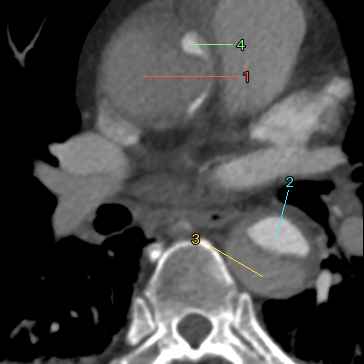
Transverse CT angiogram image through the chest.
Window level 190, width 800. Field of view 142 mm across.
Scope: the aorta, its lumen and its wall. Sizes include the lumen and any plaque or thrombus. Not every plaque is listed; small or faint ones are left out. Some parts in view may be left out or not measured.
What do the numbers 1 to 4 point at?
1. False lumen of the ascending aorta.
2. True lumen of the descending aorta.
3. False lumen of the descending aorta.
4. True lumen of the ascending aorta.
Dissection of the ascending aorta and descending aorta. Stanford type A dissection, since it involves the ascending aorta.